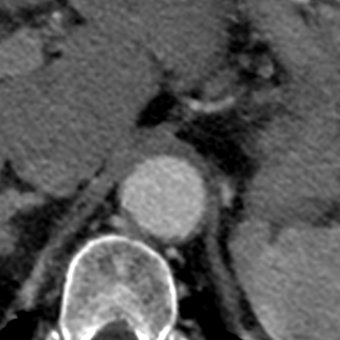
CT angiography of the aorta, axial slice.
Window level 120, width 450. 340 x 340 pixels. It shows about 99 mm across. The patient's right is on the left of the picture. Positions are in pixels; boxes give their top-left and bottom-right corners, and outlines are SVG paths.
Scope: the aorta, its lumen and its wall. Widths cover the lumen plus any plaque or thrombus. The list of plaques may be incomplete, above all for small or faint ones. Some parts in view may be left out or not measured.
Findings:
Aorta x1=121 y1=156 x2=205 y2=242: single lumen, without aneurysm or stenosis, 26 x 25 mm. Lumen: about 180 HU. Non-calcified wall material: outline M123 207L142 229L149 231L148 235L136 233L123 220Z, on the right posterior side.
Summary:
No aneurysm, dissection or stenosis here. Atherosclerosis, with non-calcified plaque or thrombus.